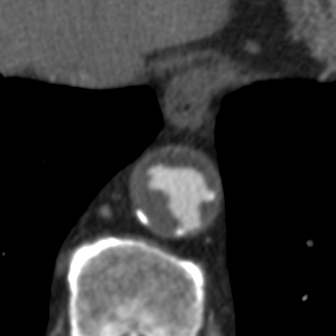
Axial CT angiogram image of the chest.
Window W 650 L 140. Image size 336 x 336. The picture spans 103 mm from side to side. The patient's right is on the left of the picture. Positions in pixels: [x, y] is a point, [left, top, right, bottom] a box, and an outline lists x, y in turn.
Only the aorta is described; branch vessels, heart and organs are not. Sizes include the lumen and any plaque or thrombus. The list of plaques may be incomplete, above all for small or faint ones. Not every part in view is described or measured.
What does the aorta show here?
Descending thoracic aorta [134, 150, 216, 234]: non-enhancing wall thickening beside a narrowed lumen, diameter about 26 mm. Lumen: outline [154, 168, 192, 168, 201, 173, 207, 201, 198, 206, 201, 219, 198, 228, 187, 232, 181, 228, 169, 210, 169, 197, 158, 188, 149, 187, 148, 173], 40% of the cross-section. Wall thickening: outline [165, 150, 193, 154, 207, 166, 216, 183, 215, 188, 208, 188, 202, 173, 192, 167, 154, 167, 146, 172, 150, 179, 148, 188, 158, 189, 168, 197, 168, 210, 179, 223, 167, 234, 150, 226, 149, 218, 134, 201, 138, 170, 147, 159], on the right anterior side; [206, 210], on the left posterior side. Calcified plaque: [143, 218], on the right posterior side.